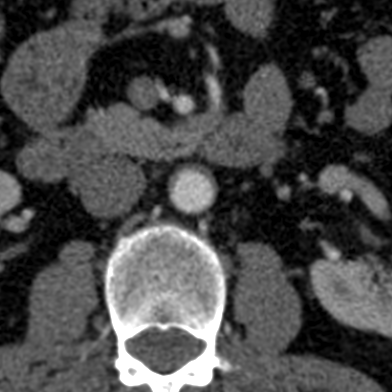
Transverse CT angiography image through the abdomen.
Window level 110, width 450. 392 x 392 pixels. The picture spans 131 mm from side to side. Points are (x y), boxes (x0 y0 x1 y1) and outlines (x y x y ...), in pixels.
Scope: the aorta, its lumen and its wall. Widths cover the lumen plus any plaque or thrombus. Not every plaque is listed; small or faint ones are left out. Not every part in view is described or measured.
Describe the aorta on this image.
Abdominal aorta outline (183 165 200 165 214 179 212 199 195 212 182 210 169 195 169 179): no aneurysm, dissection or stenosis, measuring 16 by 15 mm. Patent lumen: (193 192), near 200 HU.